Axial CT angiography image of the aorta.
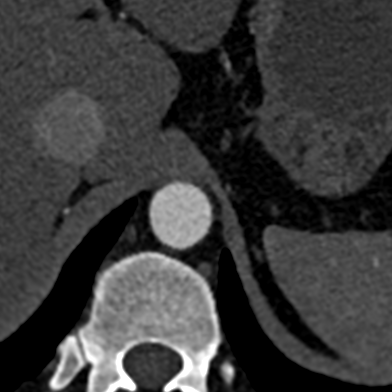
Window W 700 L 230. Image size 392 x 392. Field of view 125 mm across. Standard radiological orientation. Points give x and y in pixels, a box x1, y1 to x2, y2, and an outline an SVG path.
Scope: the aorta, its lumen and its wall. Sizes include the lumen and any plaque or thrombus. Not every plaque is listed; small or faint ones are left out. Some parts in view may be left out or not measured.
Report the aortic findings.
Aorta x1=150 y1=183 x2=210 y2=247: single lumen, without aneurysm or stenosis, about 20 mm across.